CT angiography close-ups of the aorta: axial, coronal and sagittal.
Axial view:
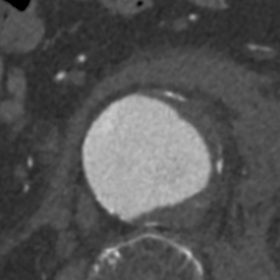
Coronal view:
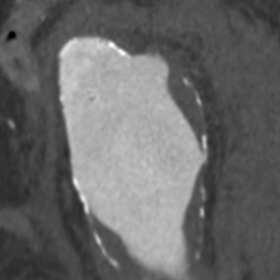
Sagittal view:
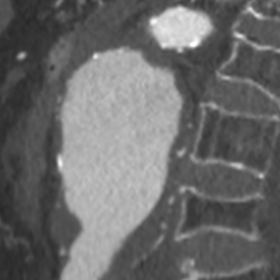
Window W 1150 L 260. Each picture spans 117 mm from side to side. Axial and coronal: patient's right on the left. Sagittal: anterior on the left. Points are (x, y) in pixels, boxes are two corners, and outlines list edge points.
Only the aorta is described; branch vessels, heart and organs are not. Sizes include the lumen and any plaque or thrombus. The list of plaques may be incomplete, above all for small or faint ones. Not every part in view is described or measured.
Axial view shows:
Abdominal aorta (82, 92)-(221, 224): aneurysm, about 57 mm across. Lumen: outline (134, 93) (169, 105) (195, 127) (211, 164) (208, 183) (197, 193) (175, 198) (173, 205) (158, 206) (137, 217) (121, 213) (115, 203) (108, 208) (98, 200) (88, 183) (82, 159) (86, 136) (96, 118) (113, 101), about 460 HU. Non-calcified plaque or thrombus: outline (191, 196) (195, 196) (195, 199) (188, 208) (193, 209) (198, 204) (202, 207) (180, 221) (158, 224) (156, 221) (142, 221) (138, 217) (158, 207) (173, 206) (181, 198) (187, 199), on the posterior side; outline (188, 100) (197, 105) (213, 125) (217, 137) (214, 145) (207, 146) (196, 127) (171, 106) (176, 102) (185, 105), on the left anterior side; outline (212, 173) (217, 175) (216, 185) (204, 204) (198, 193) (209, 183), on the left posterior side.
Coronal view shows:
Abdominal aorta (53, 34)-(211, 279): aneurysmal dilatation, up to about 56 mm wide on this picture. Lumen: (130, 156). Non-calcified plaque or thrombus: (129, 269); (194, 234). Calcified plaque: (66, 48); (76, 182); (111, 45).
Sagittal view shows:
Abdominal aorta outline (173, 7) (192, 8) (207, 14) (212, 23) (209, 35) (203, 36) (202, 30) (198, 39) (194, 36) (191, 42) (170, 24) (152, 21) (152, 17): no aneurysm, dissection or stenosis, only partly in this plane. Calcified plaque: (154, 21).
Abdominal aorta (53, 19)-(207, 279): aneurysmal dilatation, up to about 51 mm wide on this picture. Lumen: (119, 131). Non-calcified plaque or thrombus: (67, 228); (141, 240). Calcified plaque: (60, 163); (95, 56); (193, 44).
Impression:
Aneurysm of the abdominal aorta. Calcified plaque and non-calcified plaque or thrombus.